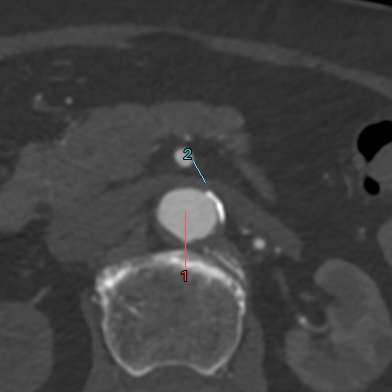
Transverse CT angiography image through the aorta.
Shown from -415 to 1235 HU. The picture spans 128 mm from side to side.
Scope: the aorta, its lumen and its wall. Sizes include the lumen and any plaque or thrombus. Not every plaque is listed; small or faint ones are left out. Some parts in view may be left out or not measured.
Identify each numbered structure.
1. Lumen of the aorta.
2. Calcified plaque in the aorta.
No aneurysm, dissection or stenosis here. Aortic wall calcification.